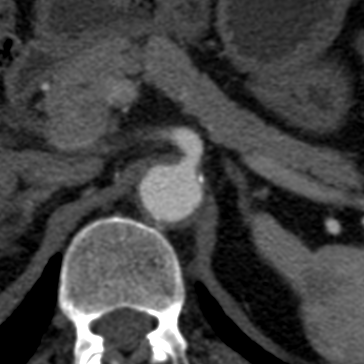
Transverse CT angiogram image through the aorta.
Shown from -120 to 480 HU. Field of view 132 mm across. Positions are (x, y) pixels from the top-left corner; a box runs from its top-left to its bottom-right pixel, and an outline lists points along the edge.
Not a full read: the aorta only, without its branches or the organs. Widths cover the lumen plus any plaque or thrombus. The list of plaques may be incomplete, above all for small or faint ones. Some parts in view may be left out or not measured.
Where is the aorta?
(136, 155)-(204, 226).
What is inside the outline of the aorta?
Lumen: near 260 HU. Non-calcified plaque or thrombus: (143, 210), on the right posterior side, about 60 HU.
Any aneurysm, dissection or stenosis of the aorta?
Not aneurysmal, dissected or narrowed.
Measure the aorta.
About 22 mm wide, cut at a slant.